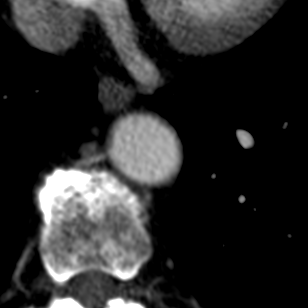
Axial CT angiography image of the chest.
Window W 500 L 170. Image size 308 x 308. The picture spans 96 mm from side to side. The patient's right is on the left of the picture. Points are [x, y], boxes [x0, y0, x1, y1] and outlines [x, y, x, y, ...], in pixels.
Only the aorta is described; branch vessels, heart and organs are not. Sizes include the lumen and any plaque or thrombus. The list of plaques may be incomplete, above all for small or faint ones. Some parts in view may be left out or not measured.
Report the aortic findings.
[{"segment": "descending aorta", "location": "[106, 112, 183, 184]", "finding": "single lumen, without aneurysm or stenosis", "size": "25 x 22 mm"}]